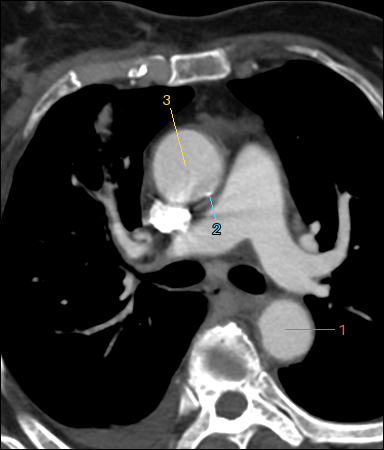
CT angiogram of the chest, axial slice.
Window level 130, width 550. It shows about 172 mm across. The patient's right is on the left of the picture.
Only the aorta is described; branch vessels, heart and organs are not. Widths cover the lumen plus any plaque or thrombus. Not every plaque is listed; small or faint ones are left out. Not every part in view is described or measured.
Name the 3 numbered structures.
1. Lumen of the descending thoracic aorta.
2. Calcified plaque in the ascending aorta.
3. Lumen of the ascending aorta.
No aneurysm, dissection or stenosis here. Atherosclerosis, with calcified and non-calcified wall material.